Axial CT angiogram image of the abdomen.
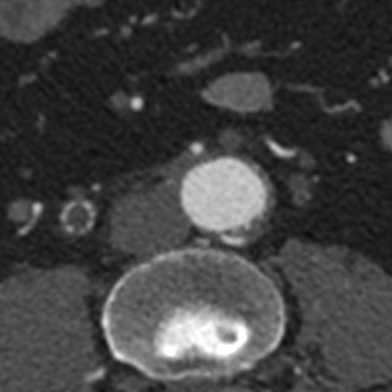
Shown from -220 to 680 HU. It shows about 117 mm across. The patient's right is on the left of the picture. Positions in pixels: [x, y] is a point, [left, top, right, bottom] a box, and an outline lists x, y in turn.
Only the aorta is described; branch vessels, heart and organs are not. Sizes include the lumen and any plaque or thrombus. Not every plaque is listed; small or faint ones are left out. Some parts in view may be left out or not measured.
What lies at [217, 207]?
Patent lumen of the abdominal aorta.
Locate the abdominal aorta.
[183, 160, 265, 235].
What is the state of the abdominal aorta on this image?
No aneurysm, dissection or stenosis.
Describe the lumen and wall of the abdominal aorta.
Patent lumen: about 440 HU.
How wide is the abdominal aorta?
About 24 mm across.